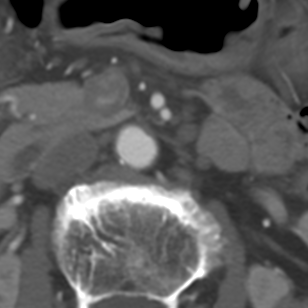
Transverse CT angiography image through the abdomen.
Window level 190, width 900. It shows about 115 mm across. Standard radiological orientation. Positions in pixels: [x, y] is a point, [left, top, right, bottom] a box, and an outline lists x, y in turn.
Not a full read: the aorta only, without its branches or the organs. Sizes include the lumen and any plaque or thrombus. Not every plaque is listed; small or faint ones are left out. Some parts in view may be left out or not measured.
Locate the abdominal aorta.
[118, 128, 153, 165].
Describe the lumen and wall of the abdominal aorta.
Lumen: about 380 HU.
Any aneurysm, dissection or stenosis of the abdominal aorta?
Not aneurysmal, dissected or narrowed.
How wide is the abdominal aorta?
Measuring 15 by 12 mm.